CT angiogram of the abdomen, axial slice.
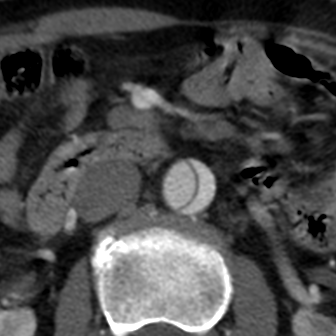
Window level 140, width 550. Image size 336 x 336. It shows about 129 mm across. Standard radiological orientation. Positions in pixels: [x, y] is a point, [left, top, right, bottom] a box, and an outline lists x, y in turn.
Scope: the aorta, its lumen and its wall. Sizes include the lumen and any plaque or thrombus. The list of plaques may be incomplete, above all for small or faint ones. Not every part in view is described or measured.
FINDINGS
Abdominal aorta [164, 162, 214, 215]: dissection, with two lumens, 20 x 19 mm. True lumen: [180, 176], on the right anterior side, near 220 HU. False lumen: [206, 186], along the left wall, near 250 HU.
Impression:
Dissection of the abdominal aorta.